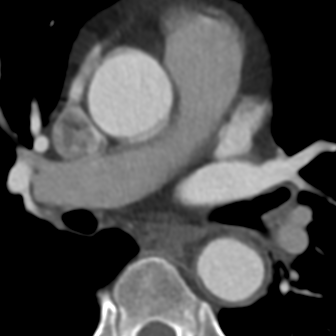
CT angiography of the chest, axial slice.
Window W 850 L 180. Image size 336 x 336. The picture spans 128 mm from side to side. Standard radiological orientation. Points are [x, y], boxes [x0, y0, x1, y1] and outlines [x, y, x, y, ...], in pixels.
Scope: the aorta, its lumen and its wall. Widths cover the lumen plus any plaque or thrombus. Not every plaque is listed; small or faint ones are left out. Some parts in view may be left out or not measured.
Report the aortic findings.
Ascending aorta [88, 49, 171, 138]: not aneurysmal, dissected or narrowed, diameter about 33 mm.
Descending aorta [197, 238, 263, 301]: no aneurysm, dissection or stenosis, 26 x 23 mm.